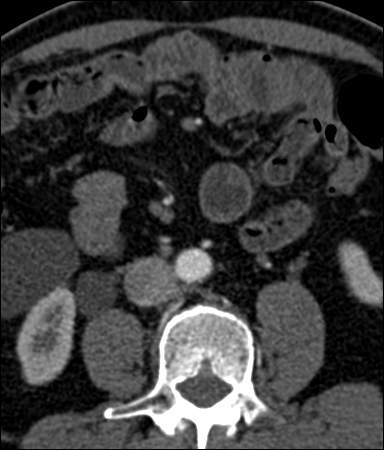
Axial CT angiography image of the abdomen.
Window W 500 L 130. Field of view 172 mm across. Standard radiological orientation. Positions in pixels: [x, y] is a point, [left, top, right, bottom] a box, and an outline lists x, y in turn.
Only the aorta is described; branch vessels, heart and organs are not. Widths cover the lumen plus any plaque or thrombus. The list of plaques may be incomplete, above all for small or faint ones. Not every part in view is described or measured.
Aorta:
Abdominal aorta [176, 249, 210, 281]: not aneurysmal, dissected or narrowed, about 15 mm across. Contrast-filled lumen: near 240 HU.
IMPRESSION
No aneurysm, dissection or stenosis here.